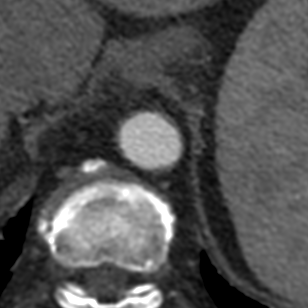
Transverse CT angiogram image through the aorta.
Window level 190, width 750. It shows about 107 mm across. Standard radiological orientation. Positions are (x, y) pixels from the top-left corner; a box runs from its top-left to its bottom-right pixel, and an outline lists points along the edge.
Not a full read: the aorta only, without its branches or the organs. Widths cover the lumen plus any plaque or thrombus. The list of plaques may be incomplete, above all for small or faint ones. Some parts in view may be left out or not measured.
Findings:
Aorta (120, 114)-(179, 167): no aneurysm, dissection or stenosis, measuring 22 by 18 mm. Lumen: near 330 HU.
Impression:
No aneurysm, dissection or stenosis here.